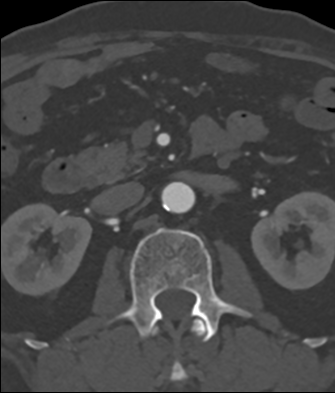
CT angiogram of the abdomen, axial slice.
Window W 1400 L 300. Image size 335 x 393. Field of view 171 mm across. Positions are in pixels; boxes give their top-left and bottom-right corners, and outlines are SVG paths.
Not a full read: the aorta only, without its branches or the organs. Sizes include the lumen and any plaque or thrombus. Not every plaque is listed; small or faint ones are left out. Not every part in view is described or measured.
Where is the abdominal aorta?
Outline M174 182H180L192 190L193 202L184 211L169 210L162 205V193Z.
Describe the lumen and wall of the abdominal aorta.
Lumen: about 540 HU. Calcified plaque: (x=166, y=207), along the right posterior wall.
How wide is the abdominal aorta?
About 16 mm across.
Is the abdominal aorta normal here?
Not aneurysmal, dissected or narrowed.